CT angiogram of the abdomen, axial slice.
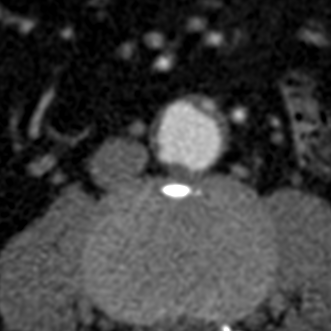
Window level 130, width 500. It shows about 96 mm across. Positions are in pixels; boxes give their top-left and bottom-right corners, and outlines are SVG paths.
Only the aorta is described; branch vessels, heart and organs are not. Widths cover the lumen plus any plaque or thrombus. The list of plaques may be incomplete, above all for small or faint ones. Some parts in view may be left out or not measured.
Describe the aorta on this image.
Abdominal aorta: x1=153 y1=99 x2=223 y2=174
- finding: not aneurysmal, dissected or narrowed
- size: measuring 23 by 21 mm
- lumen: outline M177 101L191 104L216 122L221 144L207 167L191 170L179 162L160 160L158 134L162 118Z, near 240 HU
- non-calcified plaque or thrombus: (x=178, y=168), on the posterior side; (x=199, y=105), on the left anterior side